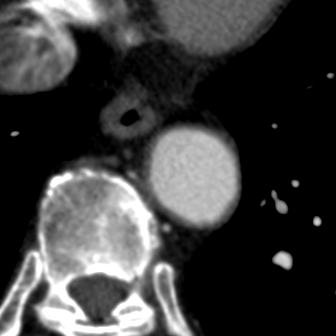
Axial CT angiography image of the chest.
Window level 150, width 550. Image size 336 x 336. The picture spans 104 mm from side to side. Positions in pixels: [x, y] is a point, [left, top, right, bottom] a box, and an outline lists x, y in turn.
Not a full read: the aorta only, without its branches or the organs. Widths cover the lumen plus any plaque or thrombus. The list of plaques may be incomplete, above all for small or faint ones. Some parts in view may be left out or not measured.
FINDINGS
Descending thoracic aorta [150, 129, 236, 223]: single lumen, without aneurysm or stenosis, diameter about 28 mm. Lumen: near 280 HU.
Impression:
No aneurysm, dissection or stenosis here.